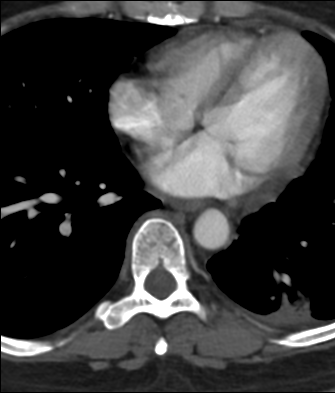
Axial CT angiogram image of the chest.
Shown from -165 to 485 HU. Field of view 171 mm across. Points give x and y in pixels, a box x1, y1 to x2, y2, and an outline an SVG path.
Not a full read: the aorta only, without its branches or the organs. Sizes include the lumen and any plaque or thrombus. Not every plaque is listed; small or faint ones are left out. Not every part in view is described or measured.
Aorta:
Descending aorta x1=195 y1=211 x2=226 y2=245: normal, diameter about 17 mm.
IMPRESSION
Normal aorta here.